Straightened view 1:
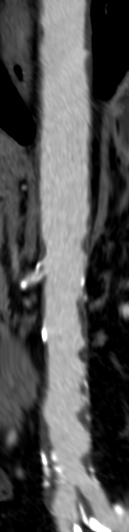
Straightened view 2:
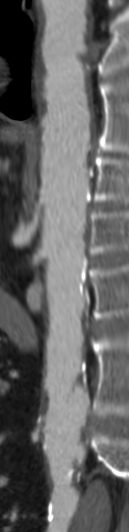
CT angiogram: the aorta straightened along its center line, two perpendicular views.
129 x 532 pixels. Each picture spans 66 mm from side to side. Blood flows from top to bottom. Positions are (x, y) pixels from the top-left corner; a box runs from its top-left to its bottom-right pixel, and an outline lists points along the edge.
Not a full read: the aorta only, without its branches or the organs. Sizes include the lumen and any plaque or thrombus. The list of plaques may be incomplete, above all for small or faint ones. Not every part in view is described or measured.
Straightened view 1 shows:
Aorta from the descending thoracic part to the abdominal part outline (40, 0) (89, 0) (92, 20) (84, 380) (93, 441) (90, 472) (106, 499) (74, 531) (56, 531) (41, 483) (38, 417) (46, 345) (40, 310) (44, 280) (35, 274) (44, 251): not aneurysmal, dissected or narrowed, up to about 28 mm wide on this picture. Patent lumen: (64, 150). Non-calcified plaque or thrombus: outline (40, 411) (43, 412) (53, 446) (47, 454) (41, 449) (42, 444) (40, 443) (42, 431) (38, 420); outline (77, 300) (80, 300) (81, 308) (86, 307) (85, 313) (88, 321) (86, 341) (81, 335); outline (85, 0) (89, 0) (90, 3) (88, 12) (91, 18) (88, 52) (92, 62) (87, 70) (84, 63) (87, 52) (83, 46). Calcified plaque: (44, 335); (44, 460); (59, 470); (82, 281); (84, 516).
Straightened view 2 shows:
Aorta from the descending thoracic part to the abdominal part outline (39, 0) (88, 0) (91, 6) (87, 77) (95, 126) (88, 128) (85, 160) (93, 175) (85, 204) (88, 326) (83, 331) (90, 405) (87, 447) (78, 468) (79, 517) (72, 531) (48, 525) (51, 493) (39, 418) (45, 328) (45, 268) (38, 255) (45, 214) (39, 200) (43, 132) (35, 108): not aneurysmal, dissected or narrowed, greatest width here about 28 mm. Patent lumen: (65, 166). Non-calcified plaque or thrombus: (41, 101); (84, 58). Calcified plaque: (50, 517); (83, 275); (83, 367).
Conclusion:
No aneurysm, dissection or stenosis here. Atherosclerosis, with calcified and non-calcified wall material.